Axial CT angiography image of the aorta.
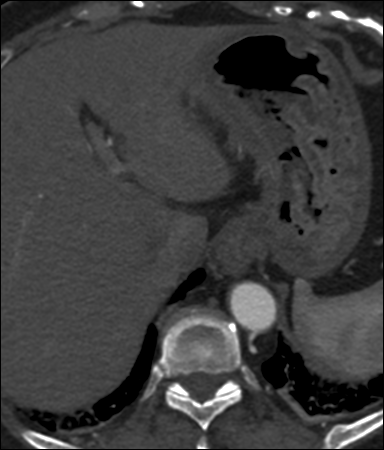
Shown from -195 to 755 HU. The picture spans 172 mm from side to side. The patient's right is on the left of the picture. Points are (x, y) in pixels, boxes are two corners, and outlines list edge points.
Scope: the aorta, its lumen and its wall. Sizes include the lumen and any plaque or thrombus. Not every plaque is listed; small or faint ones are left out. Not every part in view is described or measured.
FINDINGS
Aorta (231, 284)-(275, 330): single lumen, without aneurysm or stenosis, 23 x 19 mm.
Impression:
No aneurysm, dissection or stenosis here.